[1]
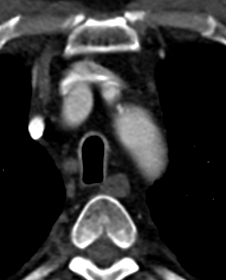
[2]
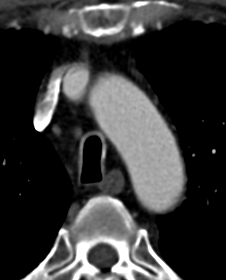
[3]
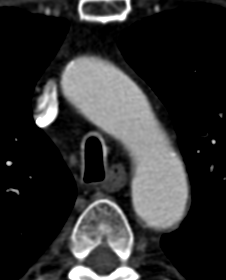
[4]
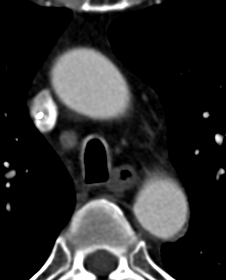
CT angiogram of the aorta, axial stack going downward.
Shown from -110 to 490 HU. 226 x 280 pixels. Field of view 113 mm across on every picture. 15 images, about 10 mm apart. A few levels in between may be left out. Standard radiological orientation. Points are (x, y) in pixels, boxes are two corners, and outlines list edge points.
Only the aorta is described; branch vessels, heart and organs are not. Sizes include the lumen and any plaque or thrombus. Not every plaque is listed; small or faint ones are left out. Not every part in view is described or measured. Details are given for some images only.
Image 4. Ascending aorta (53, 49)-(128, 117): no aneurysm, dissection or stenosis, about 30 mm wide, cut at a slant. Descending aorta (135, 179)-(186, 237): no aneurysm, dissection or stenosis, short axis about 26 mm (oblique cut).
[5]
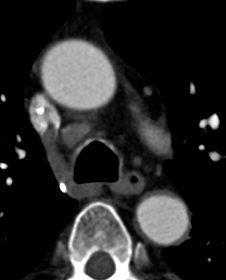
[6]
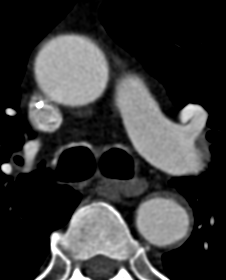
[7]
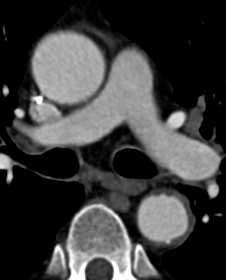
Image 7. Ascending aorta (32, 32)-(103, 103): borderline calibre; not dissected or narrowed, about 36 mm across. Descending aorta (139, 190)-(191, 247): no aneurysm, dissection or stenosis, measuring 29 by 26 mm. Patent lumen: (161, 217). Non-calcified plaque or thrombus: (176, 240), on the left posterior side; (181, 197), on the left anterior side.
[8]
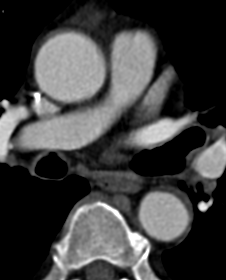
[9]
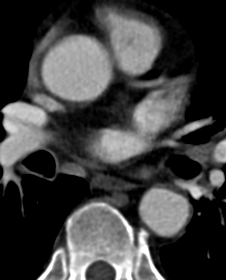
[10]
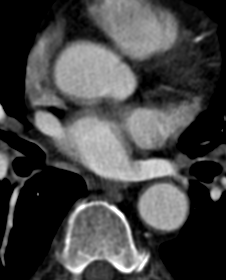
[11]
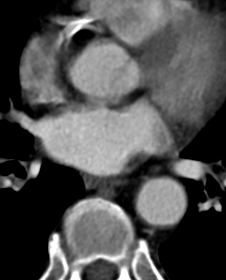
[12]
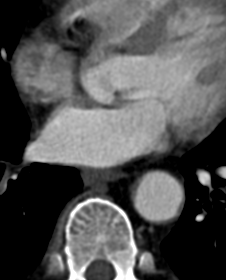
Image 10. Proximal ascending aorta (55, 43)-(135, 97): not aneurysmal, dissected or narrowed, about 27 mm wide, cut at a slant. Descending aorta (140, 184)-(186, 229): single lumen, without aneurysm or stenosis, measuring 24 by 23 mm.
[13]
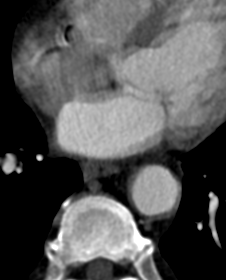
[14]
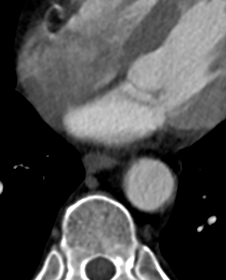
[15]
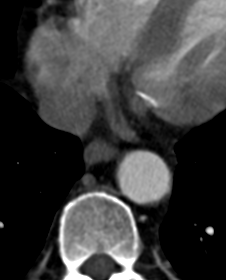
Image 15. Descending aorta (114, 152)-(169, 204): no aneurysm, dissection or stenosis, 30 x 25 mm. Non-calcified plaque or thrombus: (122, 158), on the right anterior side; (153, 202), on the left posterior side.
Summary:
Borderline calibre of the ascending aorta, seen from images 5 to 8. No dissection or stenosis on these images. Atherosclerosis, with non-calcified plaque or thrombus.